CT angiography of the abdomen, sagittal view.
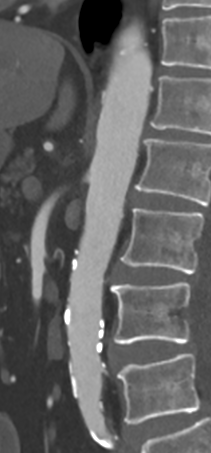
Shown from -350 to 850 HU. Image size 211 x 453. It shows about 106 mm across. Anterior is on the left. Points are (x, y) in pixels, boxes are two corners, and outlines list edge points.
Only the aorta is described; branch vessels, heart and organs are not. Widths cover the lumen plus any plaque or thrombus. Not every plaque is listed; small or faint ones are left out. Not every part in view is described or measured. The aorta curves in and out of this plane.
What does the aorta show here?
Aorta from the diaphragm to the abdominal part outline (129, 30) (146, 43) (141, 48) (151, 68) (150, 89) (101, 275) (102, 409) (83, 419) (67, 368) (72, 357) (64, 315) (71, 263) (86, 230) (107, 68): not aneurysmal, dissected or narrowed, cut off-center by this plane. Calcified plaque: (67, 319); (74, 262); (74, 383); (76, 252); (99, 347); (101, 333).